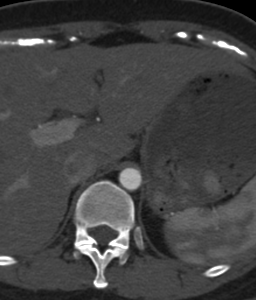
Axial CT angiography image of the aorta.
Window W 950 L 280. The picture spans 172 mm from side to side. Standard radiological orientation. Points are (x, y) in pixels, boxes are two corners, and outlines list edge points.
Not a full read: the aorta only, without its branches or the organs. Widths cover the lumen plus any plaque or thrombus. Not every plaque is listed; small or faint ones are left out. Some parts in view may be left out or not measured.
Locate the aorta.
Outline (126, 168) (132, 168) (139, 172) (140, 183) (136, 188) (128, 189) (120, 182) (120, 173).
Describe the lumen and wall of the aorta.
Patent lumen: near 440 HU.
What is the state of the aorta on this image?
Normal.
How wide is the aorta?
Measuring 15 by 14 mm.